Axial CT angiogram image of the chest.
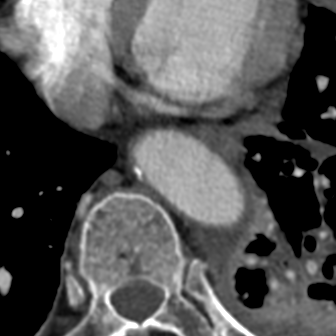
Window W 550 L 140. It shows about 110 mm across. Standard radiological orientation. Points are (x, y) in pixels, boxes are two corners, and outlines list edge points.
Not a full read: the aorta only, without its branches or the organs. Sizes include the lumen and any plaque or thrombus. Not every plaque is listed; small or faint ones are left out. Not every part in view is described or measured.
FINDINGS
Descending thoracic aorta (131, 130)-(242, 225): no aneurysm, dissection or stenosis, cut lengthwise, about 22 mm wide. Lumen: near 230 HU. Calcified plaque: (138, 171).
IMPRESSION
No aneurysm, dissection or stenosis here. Atherosclerosis, with calcified plaque.